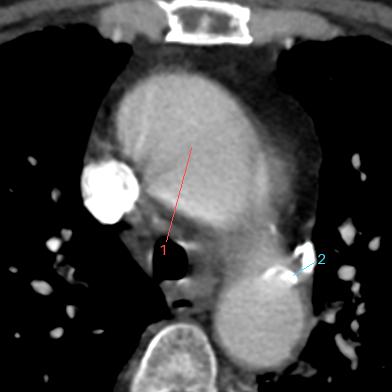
CT angiogram of the upper chest, axial slice.
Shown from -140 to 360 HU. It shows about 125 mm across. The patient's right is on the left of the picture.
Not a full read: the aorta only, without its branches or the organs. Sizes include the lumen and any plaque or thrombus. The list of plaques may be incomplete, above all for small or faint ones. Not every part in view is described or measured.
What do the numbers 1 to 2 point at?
1. Patent lumen of the aortic arch.
2. Calcified plaque in the aortic arch.
Dilatation of the aortic arch. Atherosclerosis, with calcified plaque.